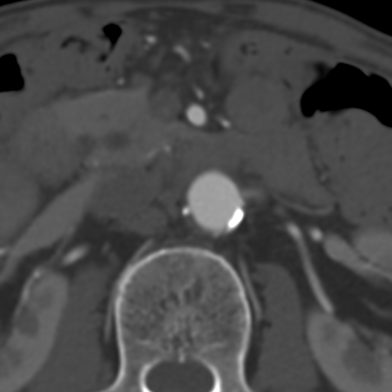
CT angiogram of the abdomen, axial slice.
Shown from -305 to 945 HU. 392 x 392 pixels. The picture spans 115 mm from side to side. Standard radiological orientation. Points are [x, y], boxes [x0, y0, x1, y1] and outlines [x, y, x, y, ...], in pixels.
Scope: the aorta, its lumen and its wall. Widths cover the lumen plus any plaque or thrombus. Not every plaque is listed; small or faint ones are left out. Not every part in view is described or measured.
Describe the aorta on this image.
Abdominal aorta [183, 170, 244, 235]: not aneurysmal, dissected or narrowed, diameter about 18 mm. Patent lumen: outline [208, 170, 222, 172, 238, 188, 232, 210, 219, 230, 201, 228, 186, 208, 187, 189]. Wall calcification: [238, 216], along the left posterior wall.